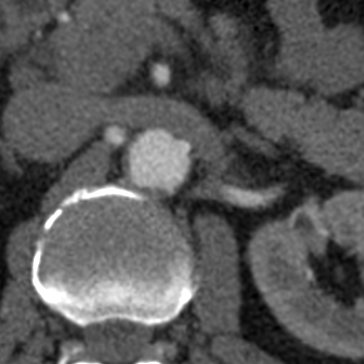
CT angiography of the abdomen, axial slice.
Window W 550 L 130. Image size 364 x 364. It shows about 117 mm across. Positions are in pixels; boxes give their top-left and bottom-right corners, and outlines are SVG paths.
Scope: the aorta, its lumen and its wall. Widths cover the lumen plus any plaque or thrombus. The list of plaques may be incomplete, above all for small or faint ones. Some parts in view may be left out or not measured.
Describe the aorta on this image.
Abdominal aorta x1=130 y1=129 x2=187 y2=188: no aneurysm, dissection or stenosis, about 19 mm across.